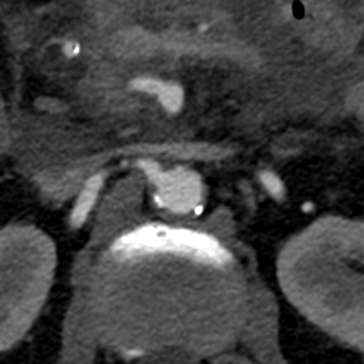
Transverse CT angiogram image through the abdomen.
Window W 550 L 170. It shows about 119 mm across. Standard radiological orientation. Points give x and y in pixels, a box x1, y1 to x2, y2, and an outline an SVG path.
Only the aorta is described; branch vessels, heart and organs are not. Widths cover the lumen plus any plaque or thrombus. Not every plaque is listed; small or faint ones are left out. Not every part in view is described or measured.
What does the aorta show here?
Abdominal aorta outline M173 163H184L198 171L209 184V196L198 217H171L152 204L154 172Z: not aneurysmal, dissected or narrowed, diameter about 19 mm. Patent lumen: outline M156 170L181 171L187 177L196 175L199 202L188 211H173L163 205L158 196L160 188L154 182Z. Non-calcified plaque or thrombus: (x=204, y=187), on the left side, near 60 HU. Wall calcification: (x=157, y=199), along the right posterior wall; (x=198, y=210), along the left posterior wall.